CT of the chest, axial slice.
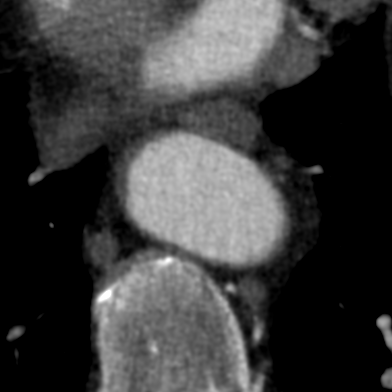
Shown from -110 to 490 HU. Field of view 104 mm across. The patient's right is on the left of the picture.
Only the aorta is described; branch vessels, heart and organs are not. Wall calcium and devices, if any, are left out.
The image passes through the descending thoracic aorta.
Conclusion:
Arterial phase. The aortic blood measures about 300 HU. No aneurysm or dissection.